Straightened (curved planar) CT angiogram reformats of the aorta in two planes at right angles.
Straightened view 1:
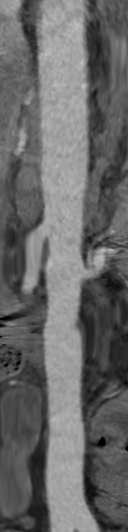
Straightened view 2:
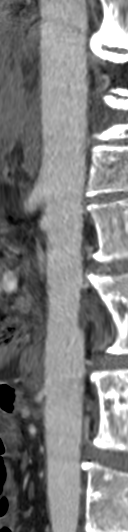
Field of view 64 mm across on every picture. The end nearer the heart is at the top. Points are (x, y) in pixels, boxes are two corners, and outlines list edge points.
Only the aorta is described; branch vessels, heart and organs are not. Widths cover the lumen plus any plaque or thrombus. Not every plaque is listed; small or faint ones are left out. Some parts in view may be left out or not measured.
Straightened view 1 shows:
[{"segment": "aorta from the descending thoracic part to the abdominal part", "location": "(36, 0)-(93, 531)", "finding": "not aneurysmal, dissected or narrowed", "size": "greatest width here about 24 mm"}]
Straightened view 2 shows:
[{"segment": "aorta from the descending thoracic part to the abdominal part", "location": "(37, 0)-(87, 531)", "finding": "no aneurysm, dissection or stenosis", "size": "greatest width here about 23 mm"}]
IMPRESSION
No aneurysm, dissection or stenosis here.